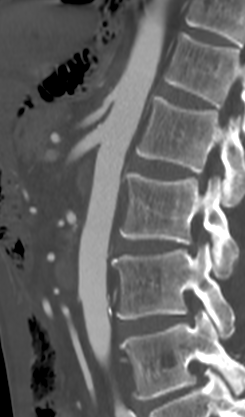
CT angiogram of the abdomen, sagittal view.
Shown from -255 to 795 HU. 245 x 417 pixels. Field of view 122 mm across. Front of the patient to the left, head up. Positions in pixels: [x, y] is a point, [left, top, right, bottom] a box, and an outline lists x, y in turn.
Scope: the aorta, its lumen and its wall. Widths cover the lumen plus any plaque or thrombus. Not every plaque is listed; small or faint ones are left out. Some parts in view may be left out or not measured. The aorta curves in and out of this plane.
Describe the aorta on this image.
Aorta from the descending thoracic part to the abdominal part outline [148, 17, 160, 18, 160, 52, 118, 175, 105, 259, 105, 293, 110, 300, 109, 342, 105, 358, 99, 359, 89, 340, 79, 296, 81, 238, 102, 145, 99, 139, 114, 106, 110, 97, 130, 62]: not aneurysmal, dissected or narrowed, greatest width here about 16 mm. Calcified plaque: [109, 310].